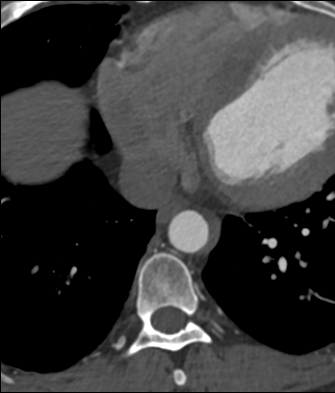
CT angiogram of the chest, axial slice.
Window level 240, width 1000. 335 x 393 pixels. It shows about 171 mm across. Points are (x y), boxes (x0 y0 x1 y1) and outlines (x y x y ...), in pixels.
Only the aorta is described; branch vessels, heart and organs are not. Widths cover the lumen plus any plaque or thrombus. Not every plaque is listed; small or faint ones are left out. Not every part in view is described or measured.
Findings:
Descending thoracic aorta outline (191 206 206 207 214 212 219 220 219 239 206 252 181 251 169 239 169 225 172 220 185 208): non-enhancing wall thickening beside the lumen, 27 x 24 mm. Contrast-filled lumen: (188 232), along the right wall, taking 65% of the vessel's area, near 420 HU. Wall thickening: outline (191 206 206 207 214 212 219 220 219 239 206 252 198 253 197 251 207 243 208 224 201 214 189 209), along the left wall.
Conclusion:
Non-enhancing wall thickening of the descending thoracic aorta.